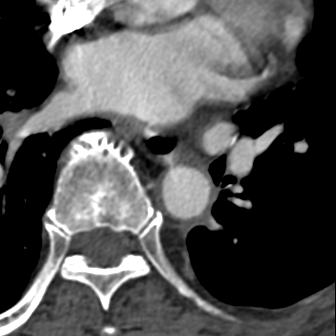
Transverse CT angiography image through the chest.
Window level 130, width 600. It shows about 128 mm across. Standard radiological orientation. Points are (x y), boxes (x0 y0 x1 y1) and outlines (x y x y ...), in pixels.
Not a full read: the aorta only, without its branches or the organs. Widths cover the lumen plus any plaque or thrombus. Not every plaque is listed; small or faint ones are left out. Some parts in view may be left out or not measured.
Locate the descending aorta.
(158 161 219 222).
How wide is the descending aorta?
About 24 mm across.
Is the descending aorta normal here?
No aneurysm, dissection or stenosis.
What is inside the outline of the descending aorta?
Patent lumen: outline (181 168 194 170 208 186 205 205 199 213 190 217 172 213 165 204 165 179 170 174 176 182), near 260 HU. Non-calcified wall material: outline (163 172 167 174 162 186 165 211 158 200 158 183), on the right side; outline (180 161 203 163 217 177 219 200 215 209 203 220 180 222 169 217 171 213 182 218 199 214 209 194 206 179 190 167 181 167), along the left wall.